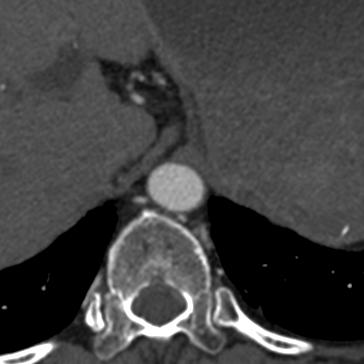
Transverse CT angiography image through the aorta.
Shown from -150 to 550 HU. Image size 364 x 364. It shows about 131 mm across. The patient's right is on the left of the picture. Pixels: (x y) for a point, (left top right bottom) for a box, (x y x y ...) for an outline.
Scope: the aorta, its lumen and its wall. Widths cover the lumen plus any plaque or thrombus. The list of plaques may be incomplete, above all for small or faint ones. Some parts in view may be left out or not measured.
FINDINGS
Aorta outline (164 166 184 166 199 180 199 199 193 205 169 208 154 197 150 191 150 180): not aneurysmal, dissected or narrowed, measuring 19 by 16 mm. Patent lumen: near 300 HU.
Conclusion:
No aneurysm, dissection or stenosis here.